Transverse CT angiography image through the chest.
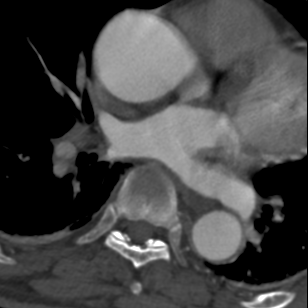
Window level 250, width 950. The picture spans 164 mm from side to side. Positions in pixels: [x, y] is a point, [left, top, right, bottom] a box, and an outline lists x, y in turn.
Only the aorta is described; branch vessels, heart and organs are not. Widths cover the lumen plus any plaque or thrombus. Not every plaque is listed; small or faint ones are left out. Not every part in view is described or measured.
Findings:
Ascending aorta [95, 12, 194, 100]: aneurysmal, measuring 51 by 47 mm. Lumen: about 370 HU. Calcified plaque: [148, 20], along the anterior wall.
Descending thoracic aorta [193, 213, 240, 259]: not aneurysmal, dissected or narrowed, measuring 26 by 25 mm.
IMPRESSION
Aneurysm of the ascending aorta. Calcified plaque.